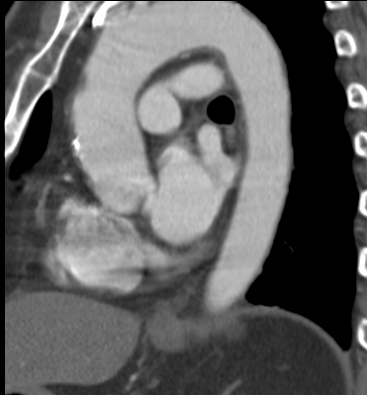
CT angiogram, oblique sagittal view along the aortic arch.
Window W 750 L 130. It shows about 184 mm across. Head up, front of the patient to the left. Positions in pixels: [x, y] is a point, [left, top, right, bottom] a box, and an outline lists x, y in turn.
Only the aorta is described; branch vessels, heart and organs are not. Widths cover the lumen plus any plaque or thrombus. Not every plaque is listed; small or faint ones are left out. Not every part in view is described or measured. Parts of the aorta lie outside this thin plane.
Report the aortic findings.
Aorta from the ascending part to the descending thoracic part: outline [162, 1, 239, 5, 270, 41, 286, 95, 283, 193, 252, 276, 222, 306, 212, 303, 210, 283, 250, 159, 246, 107, 228, 62, 216, 54, 223, 51, 181, 49, 136, 87, 134, 124, 151, 181, 93, 181, 72, 147, 74, 101, 87, 89, 87, 66, 110, 16]
- finding: not aneurysmal, dissected or narrowed
- size: greatest width here about 32 mm
- non-calcified plaque or thrombus: [222, 57]
- calcified plaque: [77, 145]